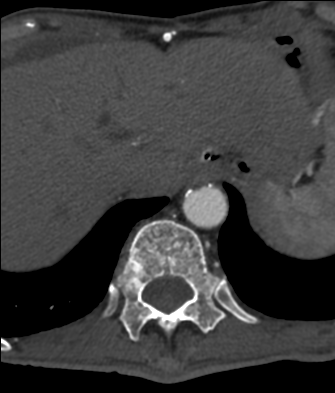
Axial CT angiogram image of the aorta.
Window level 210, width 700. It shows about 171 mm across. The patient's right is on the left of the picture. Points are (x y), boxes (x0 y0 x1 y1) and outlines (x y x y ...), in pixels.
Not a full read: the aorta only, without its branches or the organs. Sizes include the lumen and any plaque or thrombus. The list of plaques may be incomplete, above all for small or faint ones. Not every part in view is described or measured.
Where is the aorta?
(183 183 226 226).
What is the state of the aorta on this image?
Not aneurysmal, dissected or narrowed.
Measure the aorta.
22 x 22 mm.
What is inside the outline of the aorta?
Patent lumen: near 310 HU. Calcified plaque: (189 191), on the right anterior side.